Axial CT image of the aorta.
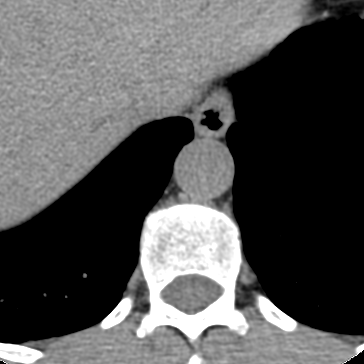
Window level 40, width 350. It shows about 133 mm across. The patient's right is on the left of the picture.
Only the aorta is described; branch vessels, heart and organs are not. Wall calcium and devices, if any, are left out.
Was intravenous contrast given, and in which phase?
No intravenous contrast. Attenuation in the aorta is near 60 HU.
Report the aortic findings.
No significant aortic disease.